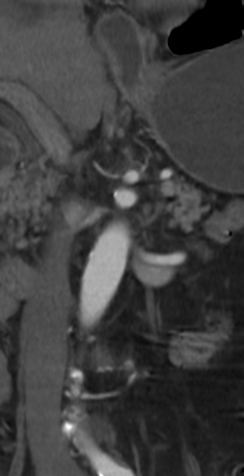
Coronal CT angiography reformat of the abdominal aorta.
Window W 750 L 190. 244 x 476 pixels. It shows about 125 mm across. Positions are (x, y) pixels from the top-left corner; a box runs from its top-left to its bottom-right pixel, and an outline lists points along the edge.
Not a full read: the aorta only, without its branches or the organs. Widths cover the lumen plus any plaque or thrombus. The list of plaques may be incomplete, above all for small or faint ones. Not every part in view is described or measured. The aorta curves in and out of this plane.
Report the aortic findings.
Abdominal aorta (81, 224)-(129, 325): not aneurysmal, dissected or narrowed, greatest width here about 18 mm.